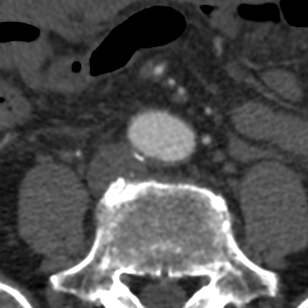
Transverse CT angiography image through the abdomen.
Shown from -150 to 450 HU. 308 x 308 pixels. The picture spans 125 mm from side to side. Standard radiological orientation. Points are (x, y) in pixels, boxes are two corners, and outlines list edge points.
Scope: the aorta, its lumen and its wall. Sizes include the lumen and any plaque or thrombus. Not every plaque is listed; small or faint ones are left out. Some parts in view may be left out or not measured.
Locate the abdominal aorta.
Outline (149, 110) (167, 110) (194, 132) (194, 147) (184, 159) (167, 167) (150, 167) (143, 166) (132, 157) (127, 137) (129, 125) (136, 115).
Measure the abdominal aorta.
28 x 24 mm.
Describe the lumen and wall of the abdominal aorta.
Contrast-filled lumen: near 240 HU. Non-calcified plaque or thrombus: outline (148, 157) (161, 160) (169, 166) (150, 167) (145, 164), on the posterior side, near 40 HU.
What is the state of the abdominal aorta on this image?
Mildly dilated; no dissection or stenosis.